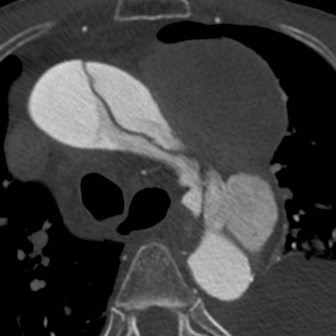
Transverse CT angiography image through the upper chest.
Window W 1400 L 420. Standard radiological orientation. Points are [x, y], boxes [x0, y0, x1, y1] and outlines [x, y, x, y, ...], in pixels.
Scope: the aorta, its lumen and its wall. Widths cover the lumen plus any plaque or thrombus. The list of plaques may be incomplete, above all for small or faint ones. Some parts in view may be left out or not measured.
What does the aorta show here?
Aortic arch outline [208, 41, 251, 54, 282, 97, 282, 129, 267, 160, 282, 203, 282, 242, 273, 262, 233, 300, 209, 295, 177, 252, 171, 216, 179, 175, 168, 164, 132, 151, 67, 146, 44, 133, 28, 110, 30, 91, 55, 64, 97, 61, 140, 75, 164, 50]: dissected and aneurysmal. True lumen: outline [85, 61, 116, 66, 145, 84, 158, 103, 163, 117, 176, 133, 174, 135, 185, 147, 179, 151, 167, 150, 150, 137, 146, 138, 143, 133, 140, 137, 136, 132, 120, 128, 98, 90, 87, 78], on the right anterior side; outline [211, 169, 221, 176, 221, 220, 226, 241, 242, 253, 253, 269, 249, 273, 252, 281, 246, 291, 233, 300, 220, 300, 209, 295, 193, 279, 191, 269, 186, 263, 203, 234, 204, 212, 195, 218, 191, 210, 209, 200, 206, 183, 207, 173], on the posterior side. False lumen: outline [71, 59, 84, 61, 86, 78, 120, 129, 145, 140, 146, 147, 159, 147, 178, 160, 188, 158, 194, 162, 206, 202, 189, 210, 180, 201, 189, 187, 181, 186, 175, 169, 161, 160, 132, 151, 73, 148, 51, 139, 31, 120, 28, 97, 38, 78, 48, 68], along the right wall; outline [238, 172, 267, 181, 276, 205, 273, 230, 260, 250, 252, 254, 243, 249, 240, 243, 233, 245, 230, 242, 234, 237, 226, 234, 227, 230, 223, 226, 227, 219, 222, 218, 222, 182, 226, 183, 229, 176], on the left posterior side. Non-calcified plaque or thrombus: outline [179, 201, 195, 219, 203, 216, 202, 234, 194, 250, 189, 253, 184, 248, 178, 249, 173, 243, 171, 216], on the posterior side; outline [208, 41, 251, 54, 280, 92, 282, 129, 267, 160, 273, 190, 267, 180, 242, 171, 225, 181, 211, 168, 201, 177, 198, 161, 182, 152, 186, 146, 175, 135, 179, 130, 168, 123, 155, 93, 139, 79, 164, 50], on the left anterior side; outline [276, 192, 282, 203, 284, 216, 282, 242, 273, 262, 258, 274, 258, 270, 249, 261, 249, 255, 258, 253, 274, 230, 277, 220, 274, 198], on the left posterior side.